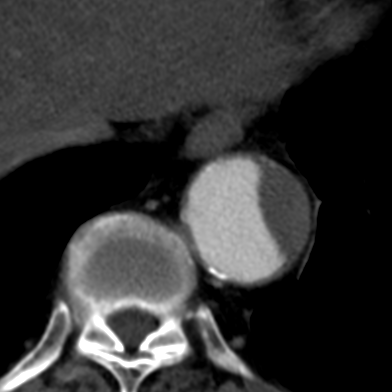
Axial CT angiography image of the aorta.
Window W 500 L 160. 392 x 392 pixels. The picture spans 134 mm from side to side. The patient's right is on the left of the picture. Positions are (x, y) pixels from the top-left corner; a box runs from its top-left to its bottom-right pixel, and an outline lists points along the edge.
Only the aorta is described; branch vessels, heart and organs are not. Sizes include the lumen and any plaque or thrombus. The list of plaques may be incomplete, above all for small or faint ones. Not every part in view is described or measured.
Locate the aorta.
Outline (234, 158) (261, 160) (279, 168) (299, 188) (307, 206) (307, 237) (299, 255) (279, 275) (261, 283) (230, 283) (212, 275) (192, 255) (184, 237) (184, 206) (194, 182) (208, 166).
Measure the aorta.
About 43 mm across.
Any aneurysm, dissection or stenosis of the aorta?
Aneurysm.
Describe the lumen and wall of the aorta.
Patent lumen: outline (237, 159) (249, 160) (258, 169) (256, 202) (265, 229) (282, 260) (267, 277) (253, 281) (224, 277) (206, 263) (186, 221) (190, 190) (200, 174) (212, 164), near 250 HU. Non-calcified plaque or thrombus: (190, 241), on the right side; (283, 210), along the left wall. Wall calcification: (212, 270), along the right posterior wall.